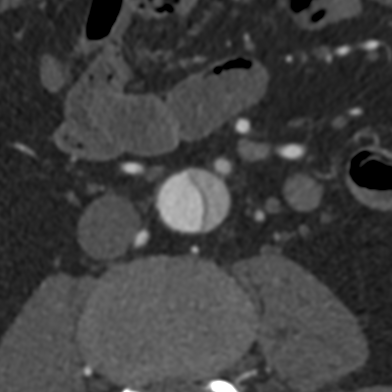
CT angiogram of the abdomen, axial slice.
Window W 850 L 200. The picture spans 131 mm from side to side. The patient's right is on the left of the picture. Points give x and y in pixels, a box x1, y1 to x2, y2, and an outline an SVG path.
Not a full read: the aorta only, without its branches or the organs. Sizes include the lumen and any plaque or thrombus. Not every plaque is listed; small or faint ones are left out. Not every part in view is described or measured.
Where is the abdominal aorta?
Outline M184 171L207 173L225 189V213L206 230H176L160 214V189L168 179Z.
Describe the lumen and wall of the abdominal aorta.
True lumen: outline M184 171L189 172L203 199V225L194 232L172 228L158 208V195L164 183Z, on the right side. False lumen: outline M198 173H207L217 179L227 195L225 213L212 226L208 225L210 205L206 193L198 185Z, along the left wall, near 230 HU.
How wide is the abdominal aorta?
Diameter about 22 mm.
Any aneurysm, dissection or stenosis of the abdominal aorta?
Dissection, with two lumens.